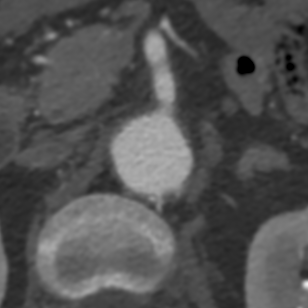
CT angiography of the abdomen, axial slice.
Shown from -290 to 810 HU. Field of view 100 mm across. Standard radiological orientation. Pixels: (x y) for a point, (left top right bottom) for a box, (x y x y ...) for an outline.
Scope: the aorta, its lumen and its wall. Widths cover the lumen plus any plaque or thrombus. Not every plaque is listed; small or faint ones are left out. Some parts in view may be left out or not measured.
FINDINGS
Abdominal aorta outline (149 113 169 115 192 155 190 173 181 188 160 199 150 199 131 190 116 171 110 153 112 138 131 119): mildly dilated, measuring 28 by 25 mm. Patent lumen: about 420 HU.
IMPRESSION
Mild dilatation of the abdominal aorta.